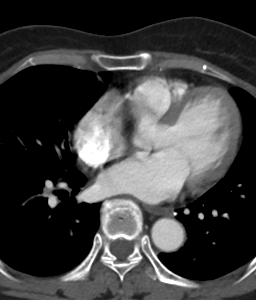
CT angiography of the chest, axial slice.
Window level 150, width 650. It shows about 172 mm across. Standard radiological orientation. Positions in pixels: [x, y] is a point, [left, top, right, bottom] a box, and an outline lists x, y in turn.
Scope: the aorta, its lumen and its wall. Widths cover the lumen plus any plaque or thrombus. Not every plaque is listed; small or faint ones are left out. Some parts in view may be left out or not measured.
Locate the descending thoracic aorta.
Outline [163, 218, 173, 219, 183, 230, 183, 239, 173, 250, 162, 250, 152, 239, 152, 228, 154, 224].
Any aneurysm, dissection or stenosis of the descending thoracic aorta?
Not aneurysmal, dissected or narrowed.
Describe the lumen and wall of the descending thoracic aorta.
Lumen: near 310 HU.
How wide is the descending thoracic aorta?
23 x 21 mm.